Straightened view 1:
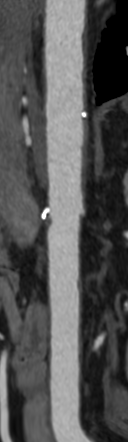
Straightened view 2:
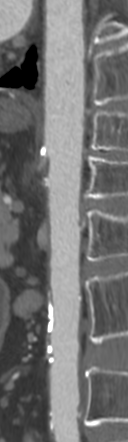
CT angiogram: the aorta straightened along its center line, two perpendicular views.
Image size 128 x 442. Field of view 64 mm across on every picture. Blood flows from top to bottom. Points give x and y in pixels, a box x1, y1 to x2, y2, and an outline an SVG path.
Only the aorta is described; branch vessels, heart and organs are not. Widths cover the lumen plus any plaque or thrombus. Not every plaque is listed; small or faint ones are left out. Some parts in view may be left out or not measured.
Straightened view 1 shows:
Aorta from the descending thoracic part to the abdominal part outline M47 0H83L87 30L80 72L87 105L80 113L79 147L86 184L79 189L76 232L82 291L77 421L85 437L76 441H58L53 427Z: single lumen, without aneurysm or stenosis, up to about 19 mm wide on this picture. Non-calcified plaque or thrombus: (x=82, y=182); (x=84, y=40). Calcified plaque: (x=48, y=210).
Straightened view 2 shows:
Aorta from the descending thoracic part to the abdominal part outline M47 0H81L76 441H57L50 426L52 363L44 343L52 335L46 331V294L51 282L46 274L52 271L53 253L51 160L45 138L47 51L43 47L47 41L41 40L48 30Z: not aneurysmal, dissected or narrowed, greatest width here about 18 mm. Non-calcified plaque or thrombus: (x=44, y=36). Calcified plaque: (x=49, y=349); (x=50, y=326); (x=52, y=425).
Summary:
No aneurysm, dissection or stenosis here. Atherosclerosis, with calcified and non-calcified wall material.